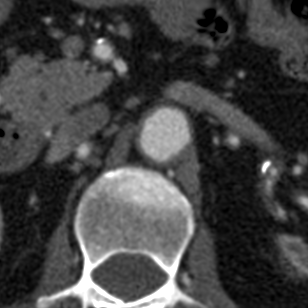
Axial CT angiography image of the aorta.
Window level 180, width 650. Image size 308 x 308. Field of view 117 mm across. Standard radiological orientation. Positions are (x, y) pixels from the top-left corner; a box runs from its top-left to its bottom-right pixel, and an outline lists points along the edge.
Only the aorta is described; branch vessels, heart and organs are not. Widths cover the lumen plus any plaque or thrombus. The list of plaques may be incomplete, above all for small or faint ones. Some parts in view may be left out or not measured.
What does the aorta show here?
Aorta (135, 105)-(192, 163): not aneurysmal, dissected or narrowed, measuring 23 by 22 mm. Patent lumen: outline (158, 109) (179, 112) (189, 134) (189, 139) (176, 154) (161, 160) (150, 156) (140, 143) (146, 119), about 300 HU. Non-calcified plaque or thrombus: outline (154, 106) (156, 110) (145, 119) (141, 138) (136, 144) (135, 125) (140, 116), along the right anterior wall; outline (188, 141) (192, 143) (189, 150) (180, 159) (167, 163) (167, 158) (176, 155), along the left posterior wall.